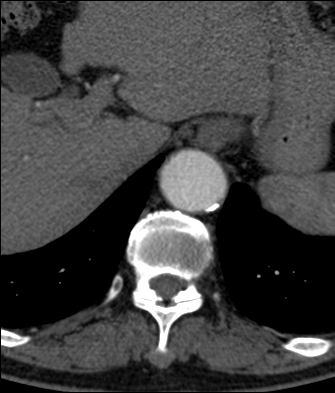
Axial CT angiogram image of the chest.
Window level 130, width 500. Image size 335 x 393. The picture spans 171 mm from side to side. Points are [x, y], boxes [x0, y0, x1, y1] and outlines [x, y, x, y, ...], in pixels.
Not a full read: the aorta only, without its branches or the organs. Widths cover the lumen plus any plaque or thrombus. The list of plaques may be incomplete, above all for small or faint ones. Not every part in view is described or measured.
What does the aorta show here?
[{"segment": "descending thoracic aorta", "location": "[161, 151, 224, 210]", "finding": "mild dilatation", "size": "measuring 34 by 30 mm", "lumen": "near 220 HU", "calcified plaque": "[212, 208], along the left posterior wall"}]